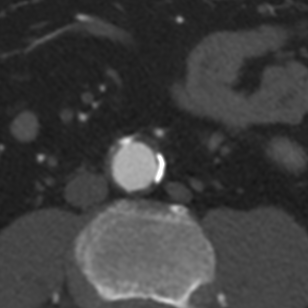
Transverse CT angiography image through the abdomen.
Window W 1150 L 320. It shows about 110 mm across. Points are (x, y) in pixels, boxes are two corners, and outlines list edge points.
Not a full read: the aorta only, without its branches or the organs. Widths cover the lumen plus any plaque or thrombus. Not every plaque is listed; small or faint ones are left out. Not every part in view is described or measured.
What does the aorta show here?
Abdominal aorta (113, 138)-(164, 188): not aneurysmal, dissected or narrowed, short axis about 16 mm (oblique cut). Contrast-filled lumen: near 510 HU. Calcified plaque: (161, 163), on the left side.